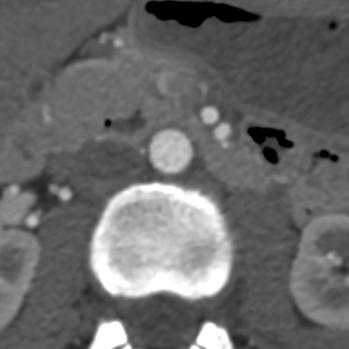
Transverse CT angiogram image through the abdomen.
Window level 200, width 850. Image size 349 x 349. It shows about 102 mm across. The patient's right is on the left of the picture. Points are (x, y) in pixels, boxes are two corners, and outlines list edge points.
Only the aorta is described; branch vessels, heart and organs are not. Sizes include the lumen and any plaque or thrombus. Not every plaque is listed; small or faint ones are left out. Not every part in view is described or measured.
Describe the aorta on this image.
Abdominal aorta (150, 131)-(190, 171): normal, about 12 mm across. Patent lumen: near 400 HU.